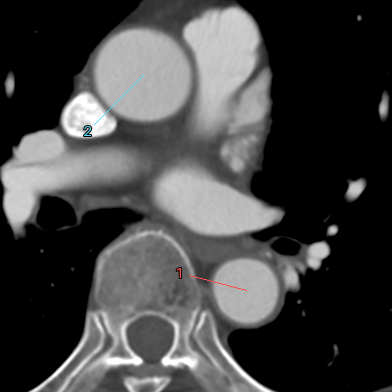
CT angiogram of the chest, axial slice.
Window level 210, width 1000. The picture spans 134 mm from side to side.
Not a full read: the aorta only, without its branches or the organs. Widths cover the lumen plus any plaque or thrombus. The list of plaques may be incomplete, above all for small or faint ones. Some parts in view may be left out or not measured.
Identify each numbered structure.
1. Patent lumen of the descending aorta.
2. Patent lumen of the proximal ascending aorta.
No aneurysm, dissection or stenosis here. Atherosclerosis, with non-calcified plaque or thrombus.